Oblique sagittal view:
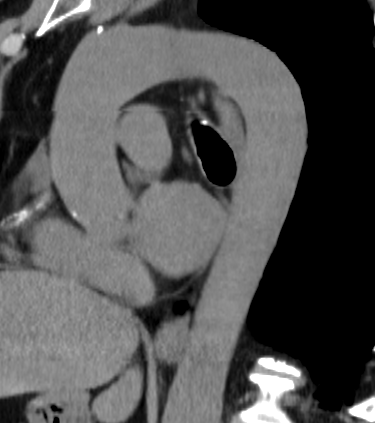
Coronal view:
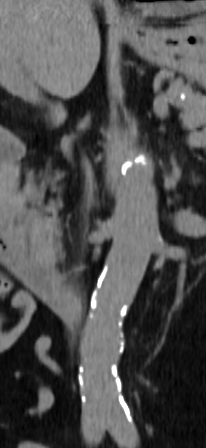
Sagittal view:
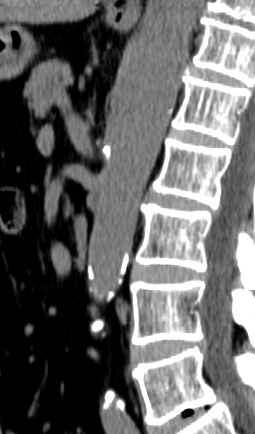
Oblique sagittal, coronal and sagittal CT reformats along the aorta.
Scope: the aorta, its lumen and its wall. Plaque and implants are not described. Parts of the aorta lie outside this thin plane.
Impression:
No intravenous contrast. Attenuation in the aorta is near 40 HU. No significant aortic disease.